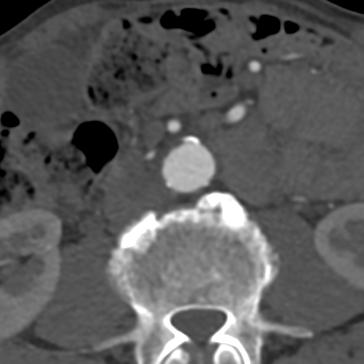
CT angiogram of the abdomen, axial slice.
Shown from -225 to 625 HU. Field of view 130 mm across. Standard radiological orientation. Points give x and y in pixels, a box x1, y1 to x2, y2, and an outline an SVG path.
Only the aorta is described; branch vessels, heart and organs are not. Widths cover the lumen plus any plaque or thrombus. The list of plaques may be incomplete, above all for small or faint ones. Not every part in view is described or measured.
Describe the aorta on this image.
Abdominal aorta x1=162 y1=130 x2=214 y2=191: single lumen, without aneurysm or stenosis, 22 x 18 mm. Lumen: about 370 HU.